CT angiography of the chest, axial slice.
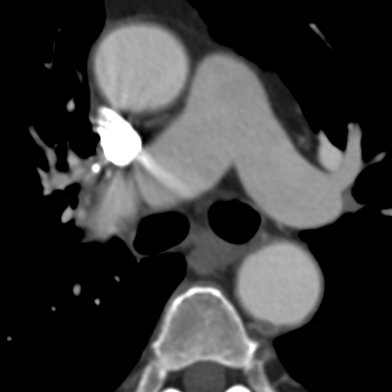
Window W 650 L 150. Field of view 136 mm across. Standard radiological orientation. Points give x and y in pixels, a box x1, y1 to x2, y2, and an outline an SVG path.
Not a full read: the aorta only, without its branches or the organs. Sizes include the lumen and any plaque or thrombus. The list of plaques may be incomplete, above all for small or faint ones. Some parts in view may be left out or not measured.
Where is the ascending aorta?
x1=97 y1=25 x2=187 y2=109.
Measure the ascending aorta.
About 30 mm across.
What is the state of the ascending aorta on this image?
Not aneurysmal, dissected or narrowed.
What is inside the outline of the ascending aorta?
Patent lumen: about 250 HU.
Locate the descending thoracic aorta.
x1=238 y1=244 x2=318 y2=324.
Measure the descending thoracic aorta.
Diameter about 28 mm.
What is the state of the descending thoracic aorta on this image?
Not aneurysmal, dissected or narrowed.
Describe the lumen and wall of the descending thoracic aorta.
Patent lumen: about 260 HU.